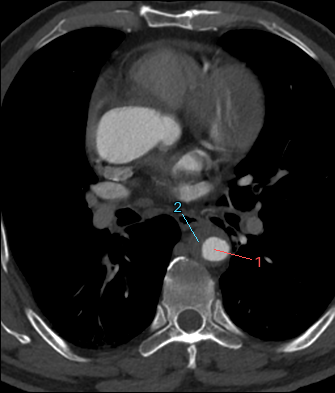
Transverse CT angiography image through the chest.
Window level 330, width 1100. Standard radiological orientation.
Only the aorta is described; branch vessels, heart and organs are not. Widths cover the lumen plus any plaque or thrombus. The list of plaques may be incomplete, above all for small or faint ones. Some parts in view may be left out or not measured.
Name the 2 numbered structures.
1. True lumen of the descending thoracic aorta.
2. False lumen of the descending thoracic aorta.
Dissection of the descending thoracic aorta.